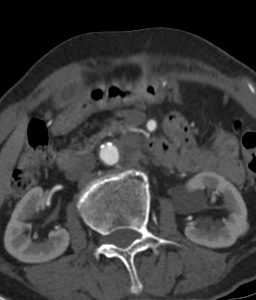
CT angiogram of the abdomen, axial slice.
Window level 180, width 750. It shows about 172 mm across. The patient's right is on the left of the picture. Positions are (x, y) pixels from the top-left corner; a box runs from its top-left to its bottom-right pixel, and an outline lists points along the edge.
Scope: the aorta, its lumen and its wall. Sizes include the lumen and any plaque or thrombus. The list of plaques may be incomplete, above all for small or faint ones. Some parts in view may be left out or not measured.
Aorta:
Abdominal aorta (100, 142)-(118, 164): single lumen, without aneurysm or stenosis, short axis about 13 mm (oblique cut). Contrast-filled lumen: about 390 HU. Calcified plaque: (109, 144), on the anterior side.
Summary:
No aneurysm, dissection or stenosis here. Atherosclerosis, with aortic wall calcification.